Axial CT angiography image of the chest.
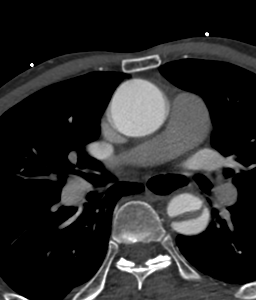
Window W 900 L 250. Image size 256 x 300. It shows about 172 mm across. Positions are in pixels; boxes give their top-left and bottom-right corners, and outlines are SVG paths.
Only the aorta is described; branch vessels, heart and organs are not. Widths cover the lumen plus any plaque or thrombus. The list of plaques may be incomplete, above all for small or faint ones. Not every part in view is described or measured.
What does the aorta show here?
Ascending aorta x1=107 y1=79 x2=169 y2=136: mild dilatation, about 40 mm across.
Descending aorta x1=167 y1=193 x2=208 y2=234: dissected, with a true and a false lumen, about 28 mm across. True lumen: outline M183 193H189L198 197L202 201L201 207L194 211H186L172 217L169 216L167 213L168 203L173 197Z, on the right anterior side, about 440 HU. False lumen: outline M206 208L208 210V220L202 230L196 233L186 234L172 227V222L196 218Z, on the left posterior side, about 420 HU.
The ascending aorta is spared here and on the rest of the scan: Stanford type B.